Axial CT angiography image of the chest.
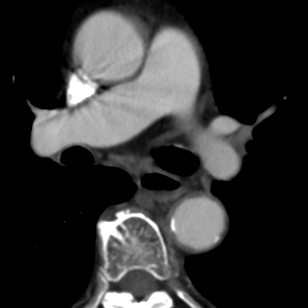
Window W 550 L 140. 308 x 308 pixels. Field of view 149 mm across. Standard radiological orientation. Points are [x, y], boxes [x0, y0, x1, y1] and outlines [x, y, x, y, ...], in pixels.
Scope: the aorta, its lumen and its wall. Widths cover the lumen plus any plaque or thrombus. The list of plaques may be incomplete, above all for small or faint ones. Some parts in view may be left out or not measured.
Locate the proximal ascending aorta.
[75, 12, 143, 79].
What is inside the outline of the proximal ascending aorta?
Lumen: about 220 HU.
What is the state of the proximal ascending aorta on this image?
Not aneurysmal, dissected or narrowed.
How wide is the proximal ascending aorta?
Diameter about 33 mm.
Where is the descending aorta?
[166, 197, 222, 253].
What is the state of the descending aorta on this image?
Not aneurysmal, dissected or narrowed.
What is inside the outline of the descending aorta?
Lumen: about 220 HU. Non-calcified wall material: [172, 236], on the right posterior side. Calcified plaque: [173, 227], along the right wall.
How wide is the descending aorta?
28 x 26 mm.